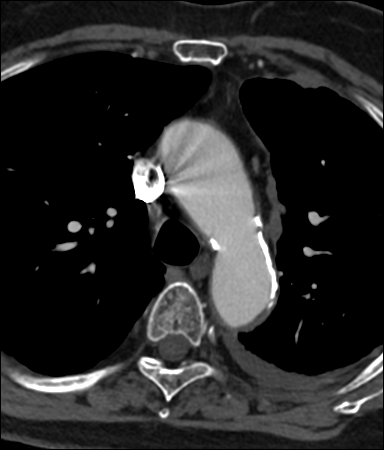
Axial CT angiogram image of the upper chest.
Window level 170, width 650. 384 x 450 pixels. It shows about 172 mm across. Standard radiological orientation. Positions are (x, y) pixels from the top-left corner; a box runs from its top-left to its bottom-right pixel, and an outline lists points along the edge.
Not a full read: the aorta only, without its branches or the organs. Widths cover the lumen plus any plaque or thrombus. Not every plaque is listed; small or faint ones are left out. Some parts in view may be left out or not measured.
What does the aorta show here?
Aortic arch outline (182, 120) (206, 123) (221, 132) (236, 150) (251, 189) (252, 204) (260, 218) (275, 273) (275, 290) (266, 321) (249, 335) (225, 335) (210, 323) (207, 297) (212, 288) (216, 254) (179, 200) (167, 190) (168, 174) (159, 158) (159, 146) (164, 132): no aneurysm, dissection or stenosis, seen along its length, about 33 mm in width. Non-calcified plaque or thrombus: (243, 331). Wall calcification: (214, 244); (258, 222); (272, 297); (274, 286).